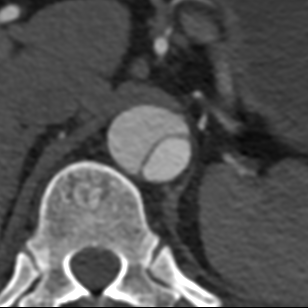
Transverse CT angiography image through the aorta.
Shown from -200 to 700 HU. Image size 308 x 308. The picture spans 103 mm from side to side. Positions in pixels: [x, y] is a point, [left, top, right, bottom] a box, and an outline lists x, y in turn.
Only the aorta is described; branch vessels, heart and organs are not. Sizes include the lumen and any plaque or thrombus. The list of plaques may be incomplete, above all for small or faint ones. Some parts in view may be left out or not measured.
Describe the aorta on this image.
Aorta: outline [135, 106, 166, 108, 180, 116, 188, 128, 188, 163, 168, 181, 150, 181, 138, 173, 130, 173, 109, 150, 107, 134, 113, 120]
- finding: dissected, with a true and a false lumen
- size: measuring 29 by 25 mm
- true lumen: outline [169, 136, 186, 137, 190, 144, 188, 163, 168, 181, 150, 181, 143, 176, 139, 164, 147, 161, 149, 148, 155, 142], on the left posterior side, about 380 HU
- false lumen: outline [135, 106, 166, 108, 182, 120, 184, 131, 178, 137, 169, 135, 155, 141, 134, 169, 126, 169, 111, 154, 108, 134, 113, 120], on the right anterior side, about 310 HU